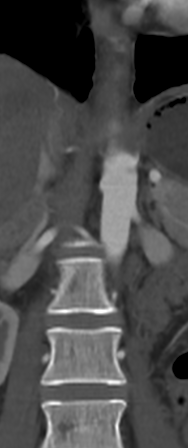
Coronal CT angiogram reformat of the abdominal aorta.
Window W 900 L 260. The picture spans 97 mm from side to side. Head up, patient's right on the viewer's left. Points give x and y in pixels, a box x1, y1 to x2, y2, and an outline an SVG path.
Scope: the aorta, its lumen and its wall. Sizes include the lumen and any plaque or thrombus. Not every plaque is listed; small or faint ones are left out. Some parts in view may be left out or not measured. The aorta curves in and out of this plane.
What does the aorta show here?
Abdominal aorta outline M113 154H128L133 157L137 160L134 168L138 169L131 172L135 174V214L129 217L125 245L118 255H109L101 236L104 211L102 177L106 170V162Z: single lumen, without aneurysm or stenosis, up to about 17 mm wide on this picture.